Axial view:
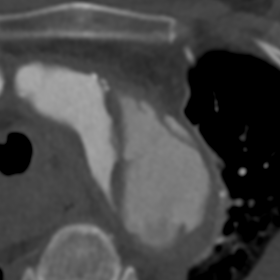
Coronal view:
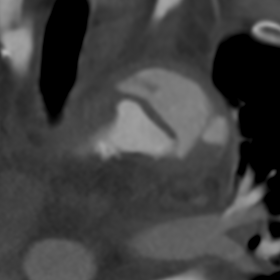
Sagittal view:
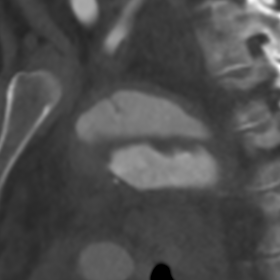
CT angiogram close-ups of the aorta: axial, coronal and sagittal.
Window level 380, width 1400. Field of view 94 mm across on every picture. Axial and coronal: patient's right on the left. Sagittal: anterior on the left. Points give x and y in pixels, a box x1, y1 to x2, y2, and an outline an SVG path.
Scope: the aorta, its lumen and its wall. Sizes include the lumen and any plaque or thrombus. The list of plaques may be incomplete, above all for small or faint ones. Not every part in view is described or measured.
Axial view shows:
Aortic arch outline M26 56H64L115 66L201 144L217 186V205L213 241L191 261L160 263L122 237L98 201L86 163L15 102L7 82V70Z: partly dissected, seen along its length, about 38 mm in width. True lumen: outline M32 62L64 66L101 79L99 85L116 158L111 172L110 198H106L90 173L80 137L68 125L40 115L17 94L15 73L20 66Z. False lumen: outline M119 94L151 104L162 124L165 116H173L191 136V145L201 154L209 172V195L203 206L201 223L189 233L182 225L175 239L165 247L142 243L132 229L124 193V170L128 163L124 159Z, near 350 HU. Non-calcified plaque or thrombus: outline M16 97L26 100L40 116L68 126L79 137L83 155L79 156L50 129L24 113L15 102Z; outline M40 56L111 64L147 94L146 99L117 94L123 127L122 152L116 149L114 121L106 107V93L110 90L108 80L94 71L86 73L64 65H44L39 61Z; outline M119 158L126 162L121 200L123 227L136 240L152 248H165L180 232H193L204 219L210 187L217 188L213 241L191 261L161 263L128 243L108 219L96 191L100 190L105 199L112 202V172Z.
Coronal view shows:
Aortic arch x1=88 y1=63 x2=231 y2=159: part of a dissection that this cut does not show well, only partly in this plane. True lumen: (x=132, y=131). False lumen: (x=190, y=115), near 370 HU. Non-calcified plaque or thrombus: (x=105, y=98); (x=193, y=71).
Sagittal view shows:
Aortic arch x1=60 y1=85 x2=240 y2=201: dissected, though this cut is not the best view of it, cut off-center by this plane. True lumen: (x=146, y=168). False lumen: (x=156, y=116), near 360 HU. Non-calcified plaque or thrombus: (x=88, y=160); (x=216, y=148).
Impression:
Dissection in part of the aortic arch.